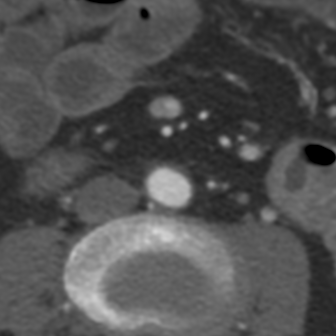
Transverse CT angiogram image through the abdomen.
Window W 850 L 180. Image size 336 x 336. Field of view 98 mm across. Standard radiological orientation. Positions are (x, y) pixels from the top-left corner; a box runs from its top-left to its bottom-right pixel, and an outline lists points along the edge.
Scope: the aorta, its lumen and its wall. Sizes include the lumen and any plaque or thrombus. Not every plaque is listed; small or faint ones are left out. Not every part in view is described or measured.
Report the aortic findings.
Abdominal aorta (146, 162)-(193, 209): not aneurysmal, dissected or narrowed, about 14 mm across. Lumen: outline (157, 169) (170, 169) (186, 178) (191, 194) (183, 205) (165, 205) (148, 193) (148, 178), about 360 HU. Non-calcified plaque or thrombus: (178, 168), along the anterior wall, near 40 HU.